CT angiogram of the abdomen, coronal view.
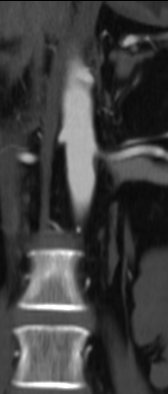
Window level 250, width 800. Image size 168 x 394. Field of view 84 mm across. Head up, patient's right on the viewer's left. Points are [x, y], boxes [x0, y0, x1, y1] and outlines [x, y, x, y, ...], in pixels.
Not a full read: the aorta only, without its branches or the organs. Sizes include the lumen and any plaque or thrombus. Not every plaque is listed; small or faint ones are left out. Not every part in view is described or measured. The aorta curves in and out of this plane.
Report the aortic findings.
Abdominal aorta [62, 62, 97, 211]: single lumen, without aneurysm or stenosis, cut off-center by this plane.